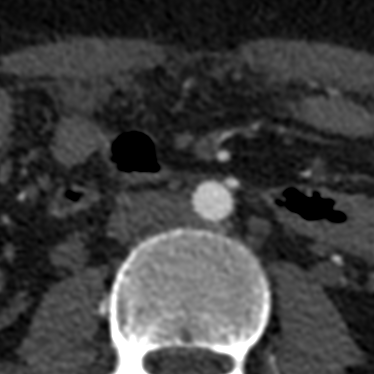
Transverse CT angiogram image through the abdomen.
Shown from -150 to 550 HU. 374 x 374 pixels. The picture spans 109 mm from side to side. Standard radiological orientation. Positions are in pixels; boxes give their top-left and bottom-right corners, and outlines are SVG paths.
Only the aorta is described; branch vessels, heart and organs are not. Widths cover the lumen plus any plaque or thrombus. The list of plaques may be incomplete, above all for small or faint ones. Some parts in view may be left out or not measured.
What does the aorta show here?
Abdominal aorta x1=194 y1=184 x2=230 y2=217: normal, measuring 11 by 10 mm.